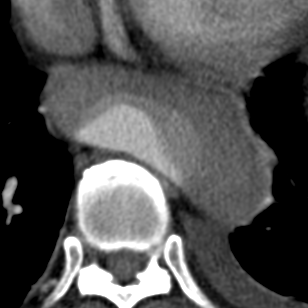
CT angiography of the chest, axial slice.
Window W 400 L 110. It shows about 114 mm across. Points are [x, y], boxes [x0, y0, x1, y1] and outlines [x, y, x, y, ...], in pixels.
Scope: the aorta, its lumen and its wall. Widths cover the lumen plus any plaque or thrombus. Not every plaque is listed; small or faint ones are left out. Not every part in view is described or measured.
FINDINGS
Descending thoracic aorta outline [67, 69, 155, 69, 198, 83, 228, 100, 246, 123, 266, 165, 264, 198, 246, 214, 213, 214, 199, 207, 166, 174, 125, 149, 103, 147, 59, 131, 45, 115, 45, 103, 52, 80]: dissected, with a true and a false lumen, cut lengthwise, about 35 mm wide. True lumen: [123, 128]. False lumen: [215, 155], near 60 HU.
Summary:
Dissection of the descending thoracic aorta.